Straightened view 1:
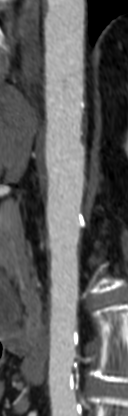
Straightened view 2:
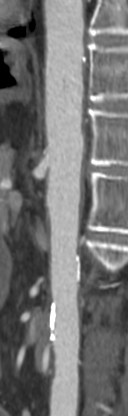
Straightened (curved planar) CT angiography reformats of the aorta in two planes at right angles.
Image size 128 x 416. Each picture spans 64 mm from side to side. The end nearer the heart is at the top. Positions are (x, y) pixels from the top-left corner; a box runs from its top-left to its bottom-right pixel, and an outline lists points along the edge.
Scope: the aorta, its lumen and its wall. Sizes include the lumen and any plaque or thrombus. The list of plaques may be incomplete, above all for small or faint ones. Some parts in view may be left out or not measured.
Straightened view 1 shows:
Aorta from the descending thoracic part to the abdominal part (44, 0)-(84, 415): single lumen, without aneurysm or stenosis, greatest width here about 18 mm. Wall calcification: (71, 382); (75, 337); (79, 408); (81, 104); (81, 218).
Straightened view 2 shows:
Aorta from the descending thoracic part to the abdominal part (41, 0)-(84, 415): single lumen, without aneurysm or stenosis, greatest width here about 18 mm. Non-calcified wall material: (53, 365). Wall calcification: (52, 315); (77, 258).
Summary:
No aneurysm, dissection or stenosis here. Atherosclerosis, with calcified plaque and non-calcified plaque or thrombus.